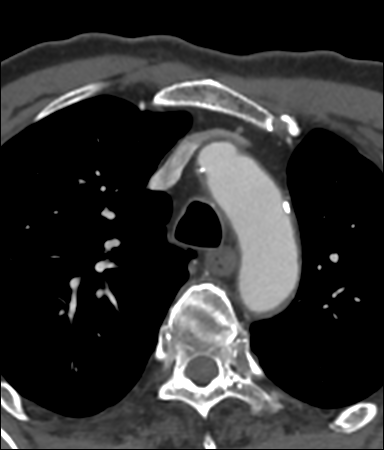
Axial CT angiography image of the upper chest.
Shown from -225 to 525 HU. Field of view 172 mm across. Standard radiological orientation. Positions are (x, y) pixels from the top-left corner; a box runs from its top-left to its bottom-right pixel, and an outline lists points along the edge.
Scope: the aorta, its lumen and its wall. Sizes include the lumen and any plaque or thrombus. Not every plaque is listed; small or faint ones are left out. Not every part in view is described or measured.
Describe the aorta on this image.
Aortic arch outline (213, 141) (229, 143) (240, 156) (251, 159) (278, 189) (279, 196) (288, 202) (288, 220) (296, 248) (296, 279) (291, 290) (272, 308) (252, 309) (243, 299) (240, 290) (243, 251) (239, 235) (231, 219) (215, 199) (207, 180) (197, 172) (200, 153): not aneurysmal, dissected or narrowed, cut lengthwise, about 25 mm wide. Contrast-filled lumen: near 300 HU. Wall calcification: (202, 169); (286, 206).